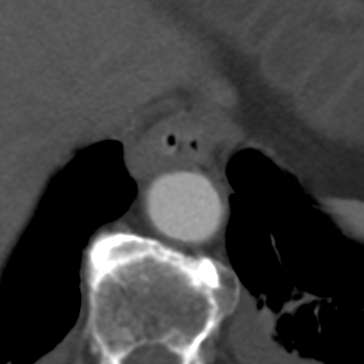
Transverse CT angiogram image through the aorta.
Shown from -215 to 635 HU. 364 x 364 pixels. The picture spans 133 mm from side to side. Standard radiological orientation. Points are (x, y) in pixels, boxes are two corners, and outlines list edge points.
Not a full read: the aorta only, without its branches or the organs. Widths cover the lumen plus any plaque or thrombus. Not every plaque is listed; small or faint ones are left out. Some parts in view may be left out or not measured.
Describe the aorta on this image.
[{"segment": "aorta", "location": "outline (176, 165) (198, 165) (208, 169) (222, 183) (226, 193) (226, 215) (222, 224) (198, 243) (170, 241) (152, 224) (148, 215) (146, 198) (152, 183) (166, 169)", "finding": "mildly dilated", "size": "about 29 mm across", "non-calcified plaque or thrombus": "outline (176, 165) (198, 165) (208, 169) (224, 187) (226, 202) (221, 203) (218, 191) (202, 173) (175, 170) (170, 173) (168, 169), along the left anterior wall, near 50 HU"}]